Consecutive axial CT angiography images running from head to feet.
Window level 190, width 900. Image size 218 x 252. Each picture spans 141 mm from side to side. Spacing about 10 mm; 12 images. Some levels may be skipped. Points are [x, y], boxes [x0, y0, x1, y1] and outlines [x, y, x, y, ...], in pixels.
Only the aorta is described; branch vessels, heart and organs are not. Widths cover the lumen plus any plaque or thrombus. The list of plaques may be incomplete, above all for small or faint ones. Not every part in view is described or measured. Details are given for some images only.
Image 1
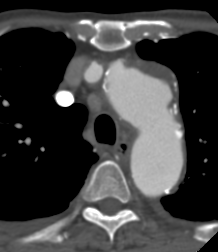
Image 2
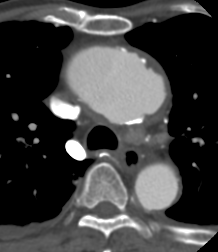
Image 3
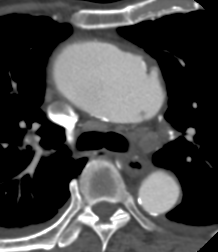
Image 3. Ascending aorta [54, 42, 162, 122]: aneurysm, about 51 mm wide, cut at a slant. Non-calcified plaque or thrombus: [132, 50], on the left anterior side. Calcified plaque: [105, 119], on the posterior side. Descending thoracic aorta [137, 172, 178, 215]: no aneurysm, dissection or stenosis, 28 x 24 mm. Calcified plaque: [139, 200], along the right wall; [154, 213], on the posterior side.
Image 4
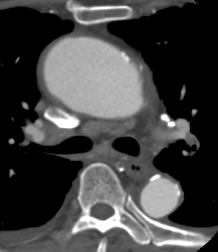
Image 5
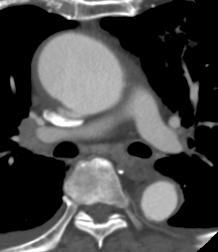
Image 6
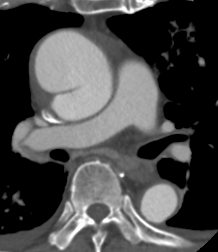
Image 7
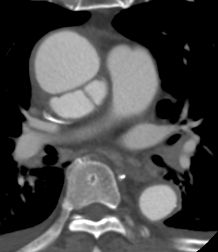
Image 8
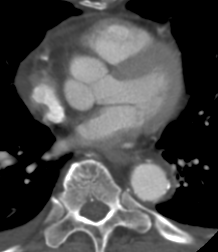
Image 7. Ascending aorta [32, 31, 105, 117]: aneurysmal, measuring 59 by 47 mm. Non-calcified plaque or thrombus: [43, 97], on the right side; [97, 108], on the left posterior side. Descending thoracic aorta [139, 185, 175, 219]: not aneurysmal, dissected or narrowed, about 23 mm across.
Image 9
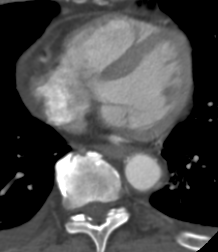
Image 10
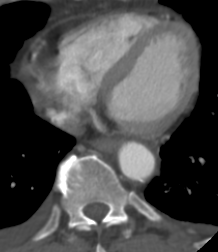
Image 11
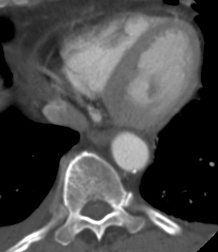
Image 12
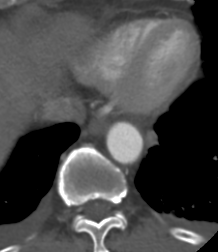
Image 12. Descending thoracic aorta [107, 123, 142, 162]: no aneurysm, dissection or stenosis, short axis about 23 mm (oblique cut).
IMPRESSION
Aneurysm of the ascending aorta and aortic arch, seen from images 1 to 7, widest on image 6 (short axis about 51 mm). Mild dilatation of the descending thoracic aorta, seen on image 2. Calcified and non-calcified wall material.